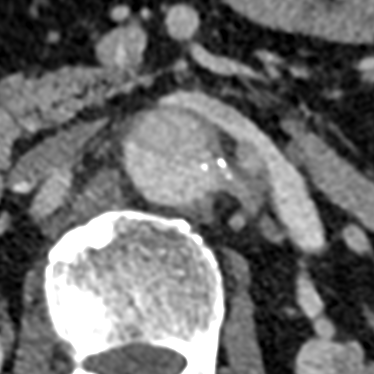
CT angiogram of the aorta, axial slice.
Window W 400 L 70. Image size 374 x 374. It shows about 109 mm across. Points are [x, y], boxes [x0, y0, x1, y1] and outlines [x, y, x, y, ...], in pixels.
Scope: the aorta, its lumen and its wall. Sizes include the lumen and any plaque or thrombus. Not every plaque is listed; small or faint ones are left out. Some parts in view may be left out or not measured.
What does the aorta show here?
Aorta [124, 110, 213, 203]: dissection, with two lumens, diameter about 27 mm. True lumen: outline [161, 110, 178, 110, 180, 115, 197, 122, 197, 130, 206, 136, 204, 148, 210, 152, 210, 162, 164, 160, 136, 137, 145, 117, 150, 112, 159, 115], on the anterior side, about 130 HU. False lumen: [171, 182], along the posterior wall, near 160 HU.